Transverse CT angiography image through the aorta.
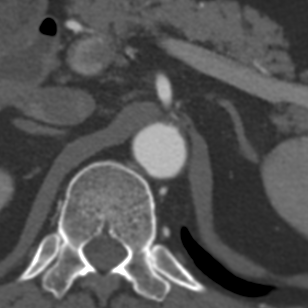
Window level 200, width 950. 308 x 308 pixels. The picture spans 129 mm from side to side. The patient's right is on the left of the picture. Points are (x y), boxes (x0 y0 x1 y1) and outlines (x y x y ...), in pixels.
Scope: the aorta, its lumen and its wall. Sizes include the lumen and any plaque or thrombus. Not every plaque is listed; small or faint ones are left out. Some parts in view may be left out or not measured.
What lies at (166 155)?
Contrast-filled lumen of the aorta.
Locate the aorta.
(133 119 185 177).
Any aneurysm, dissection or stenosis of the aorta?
No aneurysm, dissection or stenosis.
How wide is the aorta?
24 x 22 mm.
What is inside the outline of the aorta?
Contrast-filled lumen: about 410 HU.